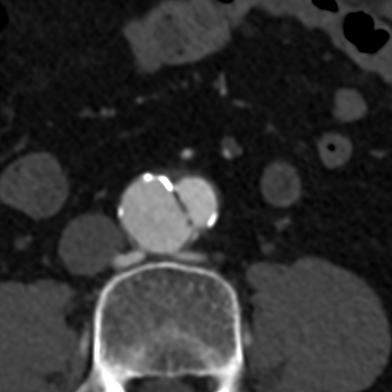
Axial CT angiogram image of the abdomen.
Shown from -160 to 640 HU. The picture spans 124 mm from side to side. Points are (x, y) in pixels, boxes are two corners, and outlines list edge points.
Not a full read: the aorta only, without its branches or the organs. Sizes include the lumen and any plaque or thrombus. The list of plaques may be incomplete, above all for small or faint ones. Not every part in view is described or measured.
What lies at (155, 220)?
False lumen of the abdominal aorta.
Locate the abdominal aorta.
(117, 173)-(216, 253).
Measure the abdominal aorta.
32 x 25 mm.
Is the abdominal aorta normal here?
Dissection.
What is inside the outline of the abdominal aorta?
True lumen: outline (182, 178) (203, 178) (216, 195) (216, 207) (193, 239) (189, 237), along the left wall. False lumen: outline (154, 184) (173, 195) (178, 208) (188, 218) (188, 240) (175, 253) (152, 253) (144, 249) (122, 225) (122, 197) (126, 189) (138, 185) (152, 188), along the right posterior wall, near 320 HU. Wall calcification: (121, 212), on the right side; (166, 182), on the anterior side; (211, 221), along the left wall.